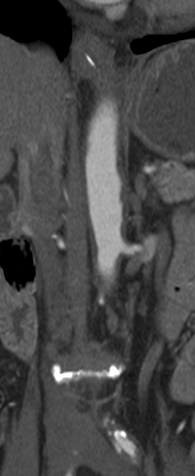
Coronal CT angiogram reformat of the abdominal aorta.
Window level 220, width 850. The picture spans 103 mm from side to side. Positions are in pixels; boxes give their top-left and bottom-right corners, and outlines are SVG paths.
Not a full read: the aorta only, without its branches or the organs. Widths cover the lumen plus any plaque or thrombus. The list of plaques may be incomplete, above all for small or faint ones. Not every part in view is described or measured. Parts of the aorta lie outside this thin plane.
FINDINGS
Aorta from the diaphragm to the abdominal part x1=87 y1=106 x2=129 y2=275: no aneurysm, dissection or stenosis, greatest width here about 18 mm.
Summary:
No aneurysm, dissection or stenosis here.